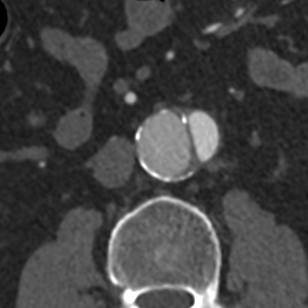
Transverse CT angiogram image through the abdomen.
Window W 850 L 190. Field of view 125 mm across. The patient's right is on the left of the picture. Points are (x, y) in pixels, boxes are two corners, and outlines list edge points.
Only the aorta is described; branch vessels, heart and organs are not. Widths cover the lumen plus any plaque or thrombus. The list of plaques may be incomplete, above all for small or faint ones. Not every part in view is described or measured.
FINDINGS
Abdominal aorta outline (162, 109) (204, 112) (213, 119) (218, 131) (215, 152) (189, 176) (178, 181) (162, 181) (146, 172) (140, 164) (137, 151) (135, 134) (138, 128): dissection, with two lumens, 35 x 29 mm. True lumen: outline (194, 111) (208, 114) (218, 131) (215, 152) (206, 161) (197, 157) (189, 131) (189, 114), along the left wall, near 370 HU. False lumen: outline (168, 111) (173, 112) (185, 128) (190, 159) (178, 174) (163, 176) (148, 166) (137, 149) (145, 124) (153, 116) (163, 116), on the right side, near 250 HU. Non-calcified wall material: (194, 163), on the left posterior side, near 60 HU. Wall calcification: (137, 136), on the right side; (154, 174), on the right posterior side; (184, 120), along the anterior wall.
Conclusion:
Dissection of the abdominal aorta. Aortic wall calcification.